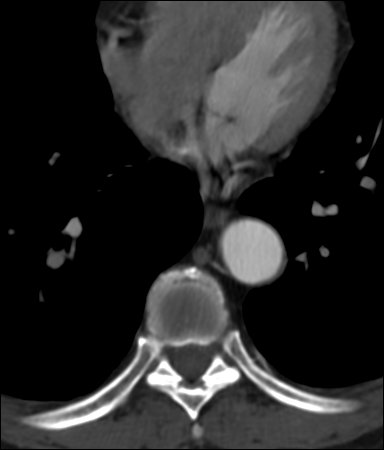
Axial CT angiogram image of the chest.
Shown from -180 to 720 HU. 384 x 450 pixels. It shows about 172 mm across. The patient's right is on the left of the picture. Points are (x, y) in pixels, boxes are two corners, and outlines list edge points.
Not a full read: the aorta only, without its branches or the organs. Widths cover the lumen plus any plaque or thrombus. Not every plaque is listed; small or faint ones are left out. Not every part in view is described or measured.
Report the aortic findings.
Descending thoracic aorta: (224, 221)-(281, 281)
- finding: no aneurysm, dissection or stenosis
- size: about 27 mm across